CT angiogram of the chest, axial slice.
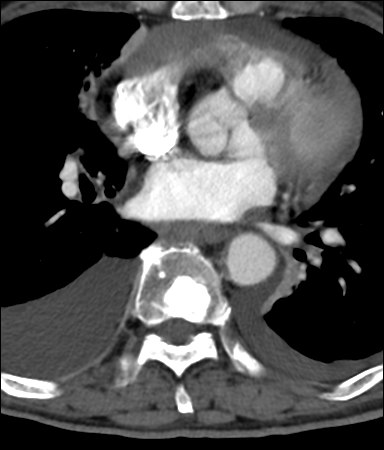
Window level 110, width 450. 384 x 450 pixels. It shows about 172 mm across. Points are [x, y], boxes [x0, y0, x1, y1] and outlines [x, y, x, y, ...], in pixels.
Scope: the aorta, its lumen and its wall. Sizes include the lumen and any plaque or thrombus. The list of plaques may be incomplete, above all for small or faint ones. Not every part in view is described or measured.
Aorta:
Descending aorta [221, 234, 273, 284]: not aneurysmal, dissected or narrowed, 24 x 22 mm. Non-calcified plaque or thrombus: [224, 259], on the right side, about 60 HU.
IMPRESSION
No aneurysm, dissection or stenosis here. Atherosclerosis, with non-calcified plaque or thrombus.